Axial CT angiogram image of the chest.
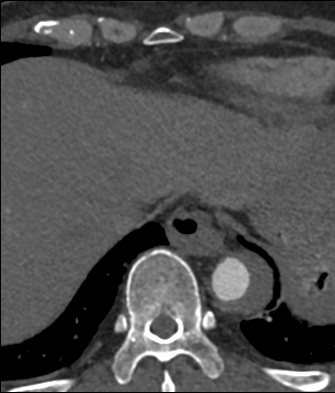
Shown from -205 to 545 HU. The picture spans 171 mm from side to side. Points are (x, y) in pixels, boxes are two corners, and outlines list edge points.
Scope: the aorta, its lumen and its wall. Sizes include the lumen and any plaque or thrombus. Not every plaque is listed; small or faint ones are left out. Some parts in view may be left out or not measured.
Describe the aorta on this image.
[{"segment": "descending thoracic aorta", "location": "(212, 253)-(271, 311)", "finding": "non-enhancing thickening of the wall that narrows the lumen", "size": "diameter about 31 mm", "lumen": "(230, 280), on the right side, taking 40% of the vessel's area, near 310 HU", "wall thickening": "(258, 288), on the left side"}]